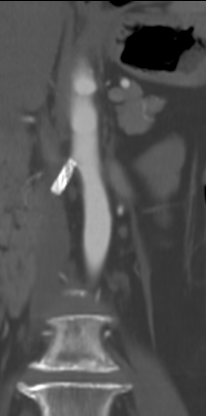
Coronal CT angiogram reformat of the abdominal aorta.
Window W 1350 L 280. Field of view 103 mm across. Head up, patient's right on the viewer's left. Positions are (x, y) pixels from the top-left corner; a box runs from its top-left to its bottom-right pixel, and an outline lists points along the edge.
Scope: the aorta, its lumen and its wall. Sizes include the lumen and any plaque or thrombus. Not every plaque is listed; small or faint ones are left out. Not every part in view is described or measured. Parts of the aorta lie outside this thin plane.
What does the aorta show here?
Abdominal aorta outline (81, 67) (90, 69) (96, 85) (90, 100) (96, 113) (97, 158) (110, 214) (108, 246) (98, 271) (90, 271) (87, 265) (83, 248) (83, 181) (78, 169) (69, 163) (73, 142) (69, 115) (73, 96) (72, 80) (75, 72): single lumen, without aneurysm or stenosis, only partly in this plane.